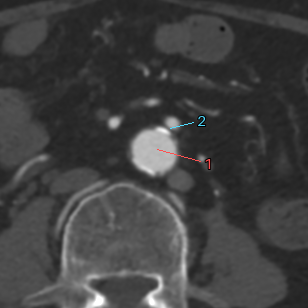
Transverse CT angiography image through the abdomen.
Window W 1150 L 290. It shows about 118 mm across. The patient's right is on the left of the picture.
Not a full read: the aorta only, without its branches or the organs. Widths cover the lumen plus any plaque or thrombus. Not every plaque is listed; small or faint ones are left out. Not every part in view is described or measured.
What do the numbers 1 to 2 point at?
1. Patent lumen of the abdominal aorta.
2. Calcified plaque in the abdominal aorta.
No aneurysm, dissection or stenosis here. Calcified plaque.